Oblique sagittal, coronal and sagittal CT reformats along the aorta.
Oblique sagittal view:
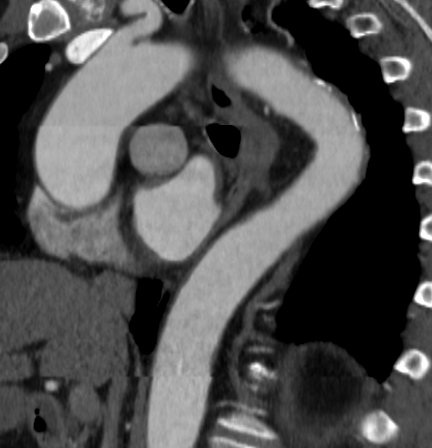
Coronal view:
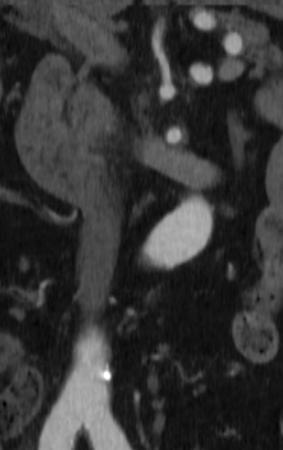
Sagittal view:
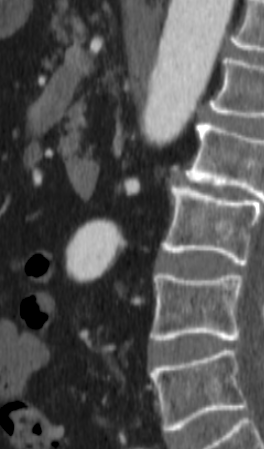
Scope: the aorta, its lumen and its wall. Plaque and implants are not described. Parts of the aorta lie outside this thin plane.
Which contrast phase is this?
Contrast-enhanced, arterial phase. The aortic blood measures about 320 HU.
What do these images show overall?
No aneurysm or dissection; normal aorta or age-related change in a patient over 70.